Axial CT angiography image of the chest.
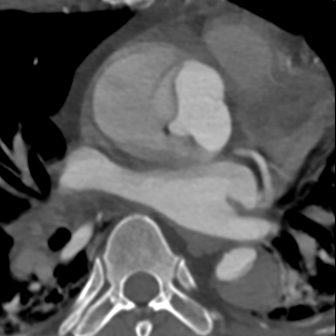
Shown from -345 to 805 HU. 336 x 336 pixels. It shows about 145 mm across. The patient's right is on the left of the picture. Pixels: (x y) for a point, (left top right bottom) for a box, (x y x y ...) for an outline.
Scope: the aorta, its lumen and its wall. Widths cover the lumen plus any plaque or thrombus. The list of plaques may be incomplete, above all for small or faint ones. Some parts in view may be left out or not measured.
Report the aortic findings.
Proximal ascending aorta outline (152 45 167 45 181 59 194 61 228 110 230 135 219 151 194 156 172 148 152 148 130 139 115 139 97 123 94 92 105 70 122 51 137 54): dissection, with two lumens, 62 x 44 mm. True lumen: (162 107), on the posterior side; (203 114), on the left side. False lumen: (119 94), along the right anterior wall, near 260 HU.
Descending aorta outline (236 248 251 248 259 256 269 257 278 264 279 283 267 301 256 306 245 306 226 297 226 286 217 275 217 267 223 256): dissection, with two lumens, measuring 28 by 24 mm. True lumen: outline (236 248 251 248 256 256 242 275 233 280 222 280 217 275 218 264 226 253), on the right anterior side, about 460 HU. False lumen: outline (264 257 273 259 279 267 279 283 273 295 256 306 245 306 229 300 226 292 241 278 246 278 255 264), on the left posterior side, near 90 HU.
The ascending aorta is involved: Stanford type A.